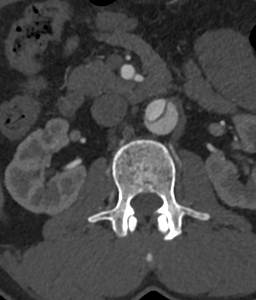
Transverse CT angiography image through the abdomen.
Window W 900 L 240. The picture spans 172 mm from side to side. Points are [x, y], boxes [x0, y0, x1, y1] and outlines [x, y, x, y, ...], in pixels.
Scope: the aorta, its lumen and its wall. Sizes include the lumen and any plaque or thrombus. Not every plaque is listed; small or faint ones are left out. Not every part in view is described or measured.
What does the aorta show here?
Abdominal aorta: outline [159, 99, 170, 102, 174, 106, 176, 112, 176, 121, 174, 125, 164, 133, 152, 131, 146, 124, 146, 109, 148, 105]
- finding: dissection, with two lumens
- size: measuring 23 by 21 mm
- true lumen: [154, 109], on the right anterior side, about 340 HU
- false lumen: [169, 121], on the left posterior side, about 280 HU